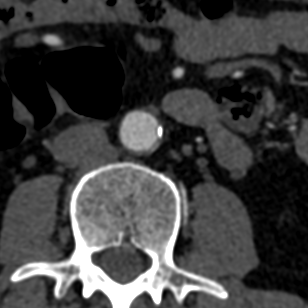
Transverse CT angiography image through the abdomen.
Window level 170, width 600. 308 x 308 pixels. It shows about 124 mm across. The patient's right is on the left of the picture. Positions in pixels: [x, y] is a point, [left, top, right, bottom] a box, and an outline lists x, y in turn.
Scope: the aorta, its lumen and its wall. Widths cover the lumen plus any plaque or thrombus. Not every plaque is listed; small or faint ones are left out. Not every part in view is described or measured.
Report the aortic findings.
Abdominal aorta: outline [137, 108, 153, 111, 162, 122, 160, 141, 147, 154, 133, 152, 121, 138, 125, 118]
- finding: not aneurysmal, dissected or narrowed
- size: about 18 mm across
- contrast-filled lumen: outline [135, 111, 147, 113, 157, 125, 154, 132, 158, 137, 147, 148, 133, 149, 121, 138, 125, 118]